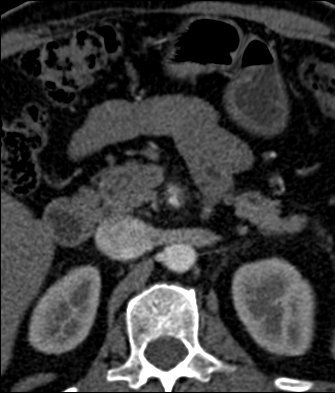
Transverse CT angiogram image through the aorta.
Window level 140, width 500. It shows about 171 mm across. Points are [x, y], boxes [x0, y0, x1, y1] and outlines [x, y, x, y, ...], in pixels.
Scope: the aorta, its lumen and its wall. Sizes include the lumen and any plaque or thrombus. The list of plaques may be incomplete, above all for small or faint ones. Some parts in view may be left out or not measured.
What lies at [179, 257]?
Patent lumen of the aorta.
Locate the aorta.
[165, 244, 194, 270].
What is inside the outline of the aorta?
Patent lumen: about 230 HU.
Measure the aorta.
16 x 14 mm.
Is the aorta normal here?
Single lumen, without aneurysm or stenosis.